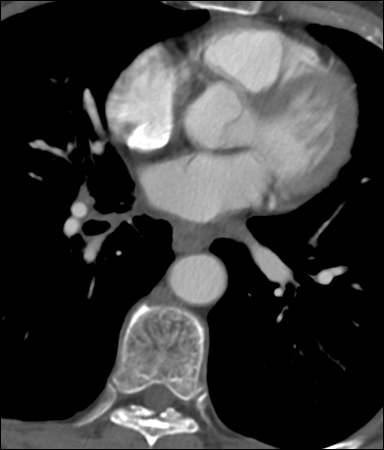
Axial CT angiogram image of the chest.
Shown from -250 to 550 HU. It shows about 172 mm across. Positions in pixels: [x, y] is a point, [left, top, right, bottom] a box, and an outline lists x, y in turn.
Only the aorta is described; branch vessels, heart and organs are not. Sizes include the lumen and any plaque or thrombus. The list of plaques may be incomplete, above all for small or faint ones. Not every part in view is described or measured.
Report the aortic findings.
Descending aorta [170, 255, 224, 303]: not aneurysmal, dissected or narrowed, 25 x 22 mm.